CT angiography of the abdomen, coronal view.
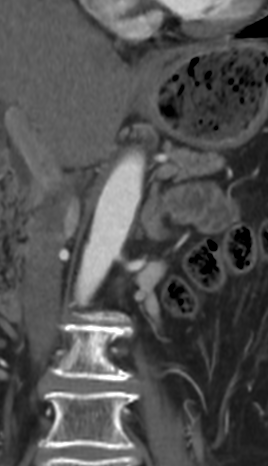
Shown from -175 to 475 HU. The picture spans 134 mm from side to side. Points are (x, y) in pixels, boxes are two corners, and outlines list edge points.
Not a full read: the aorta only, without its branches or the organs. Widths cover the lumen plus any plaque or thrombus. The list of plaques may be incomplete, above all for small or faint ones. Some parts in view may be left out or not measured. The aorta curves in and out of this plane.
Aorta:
Abdominal aorta outline (129, 155) (140, 155) (143, 160) (140, 196) (134, 216) (119, 250) (119, 257) (111, 260) (91, 294) (86, 299) (80, 299) (78, 280) (84, 252) (90, 241) (100, 195) (114, 169): not aneurysmal, dissected or narrowed, greatest width here about 18 mm.
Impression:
No aneurysm, dissection or stenosis here.